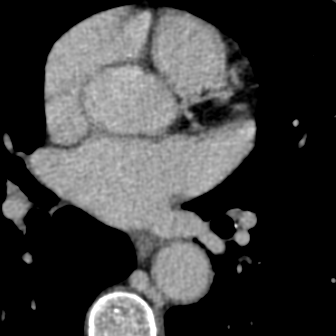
Axial CT image of the chest.
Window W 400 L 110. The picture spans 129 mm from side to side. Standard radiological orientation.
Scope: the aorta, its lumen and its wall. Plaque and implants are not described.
The image passes through the proximal ascending aorta and descending thoracic aorta.
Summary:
Venous phase. Attenuation in the aorta is near 170 HU. No significant aortic disease.